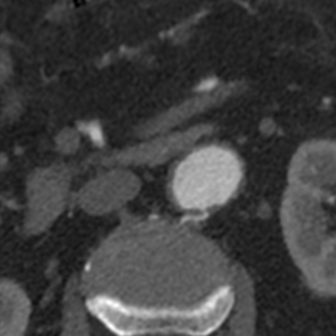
Axial CT angiogram image of the abdomen.
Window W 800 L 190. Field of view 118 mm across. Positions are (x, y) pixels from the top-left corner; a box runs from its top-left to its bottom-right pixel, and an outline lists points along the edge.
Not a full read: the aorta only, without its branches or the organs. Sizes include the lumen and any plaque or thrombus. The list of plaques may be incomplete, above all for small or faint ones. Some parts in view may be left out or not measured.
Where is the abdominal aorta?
(168, 143)-(243, 211).
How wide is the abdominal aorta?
Short axis about 24 mm (oblique cut).
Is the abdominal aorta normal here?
Single lumen, without aneurysm or stenosis.
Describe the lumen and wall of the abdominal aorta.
Lumen: outline (210, 145) (225, 147) (235, 153) (241, 163) (237, 188) (233, 196) (220, 205) (216, 203) (204, 211) (183, 209) (175, 201) (171, 189) (175, 169) (193, 149), about 320 HU. Non-calcified plaque or thrombus: (172, 167), on the right side.